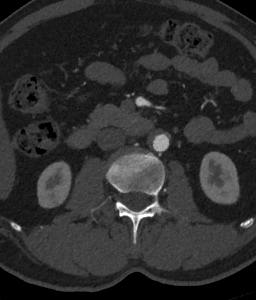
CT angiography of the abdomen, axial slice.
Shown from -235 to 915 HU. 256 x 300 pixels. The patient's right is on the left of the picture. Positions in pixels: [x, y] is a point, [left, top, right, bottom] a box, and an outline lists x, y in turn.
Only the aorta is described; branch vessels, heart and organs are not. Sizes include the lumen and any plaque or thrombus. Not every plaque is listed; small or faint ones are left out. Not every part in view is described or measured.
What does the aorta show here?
Abdominal aorta outline [157, 131, 165, 133, 168, 139, 167, 147, 161, 151, 152, 149, 148, 142, 150, 135]: dissection, with two lumens. True lumen: outline [158, 135, 167, 136, 168, 139, 167, 147, 161, 151, 156, 150, 153, 146, 153, 141], near 520 HU. False lumen: [151, 138], on the right anterior side, near 70 HU.